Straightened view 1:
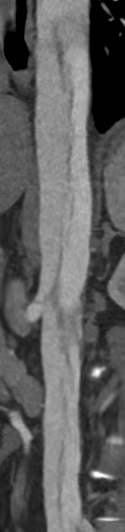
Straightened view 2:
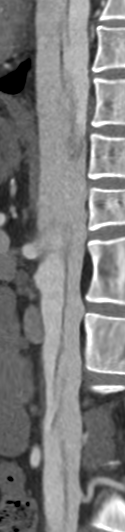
CT angiogram: the aorta straightened along its center line, two perpendicular views.
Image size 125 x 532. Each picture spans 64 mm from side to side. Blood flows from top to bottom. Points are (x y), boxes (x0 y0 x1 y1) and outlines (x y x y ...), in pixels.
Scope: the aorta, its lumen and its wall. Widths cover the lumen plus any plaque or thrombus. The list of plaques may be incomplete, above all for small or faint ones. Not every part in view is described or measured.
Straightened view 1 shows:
Aorta from the descending thoracic part to the abdominal part outline (38 0 87 0 85 150 91 213 88 265 80 292 76 413 79 511 93 531 48 531 46 514 47 383 42 352 44 316 39 302 43 254 36 136): dissection, greatest width here about 26 mm. True lumen: outline (67 332 76 340 79 360 76 413 80 454 77 492 81 522 76 526 62 525 61 517 57 515 61 510 59 469 67 437 61 431 67 417 64 399 68 396 65 386 70 377); outline (66 23 77 25 86 46 85 150 91 213 82 290 78 300 60 305 60 231 72 218 74 206 69 185 71 144 66 140 73 92 66 86 63 72 68 44 58 34 58 28). False lumen: (52 155); (86 527).
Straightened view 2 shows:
Aorta from the descending thoracic part to the abdominal part outline (38 0 88 0 89 11 83 135 86 234 78 282 84 309 78 322 82 360 77 390 81 425 77 482 82 497 75 531 49 531 44 504 45 327 42 294 35 280 42 258 35 256 30 246 41 233): dissected, with a true and a false lumen, up to about 26 mm wide on this picture. True lumen: (54 469); (75 53). False lumen: (62 195), about 250 HU.
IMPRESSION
Dissection of the descending aorta and abdominal aorta.